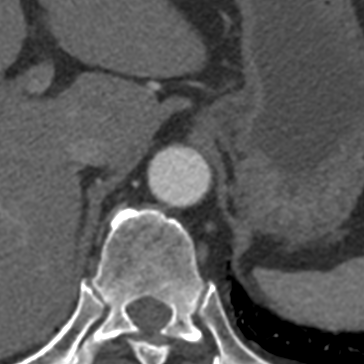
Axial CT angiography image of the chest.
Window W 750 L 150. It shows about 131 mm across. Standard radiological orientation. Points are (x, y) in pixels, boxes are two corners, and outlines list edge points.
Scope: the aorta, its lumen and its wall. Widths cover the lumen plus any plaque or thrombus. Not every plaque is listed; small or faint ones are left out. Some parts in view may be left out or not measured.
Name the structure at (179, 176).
Contrast-filled lumen of the descending aorta.
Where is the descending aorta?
(150, 148)-(207, 205).
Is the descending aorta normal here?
No aneurysm, dissection or stenosis.
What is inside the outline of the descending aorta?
Contrast-filled lumen: near 280 HU.
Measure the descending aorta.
Measuring 21 by 21 mm.